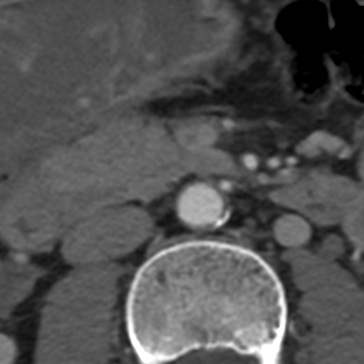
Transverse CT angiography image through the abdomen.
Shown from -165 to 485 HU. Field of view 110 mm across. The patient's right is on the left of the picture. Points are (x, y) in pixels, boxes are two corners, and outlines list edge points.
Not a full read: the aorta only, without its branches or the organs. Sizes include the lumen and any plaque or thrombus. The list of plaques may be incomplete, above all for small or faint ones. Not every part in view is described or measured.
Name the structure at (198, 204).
Patent lumen of the abdominal aorta.
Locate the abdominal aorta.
(179, 186)-(220, 222).
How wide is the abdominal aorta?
Measuring 13 by 11 mm.
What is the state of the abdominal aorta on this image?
Not aneurysmal, dissected or narrowed.
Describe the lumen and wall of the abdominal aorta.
Patent lumen: about 270 HU.